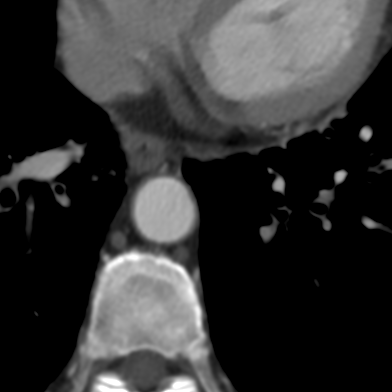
CT angiography of the chest, axial slice.
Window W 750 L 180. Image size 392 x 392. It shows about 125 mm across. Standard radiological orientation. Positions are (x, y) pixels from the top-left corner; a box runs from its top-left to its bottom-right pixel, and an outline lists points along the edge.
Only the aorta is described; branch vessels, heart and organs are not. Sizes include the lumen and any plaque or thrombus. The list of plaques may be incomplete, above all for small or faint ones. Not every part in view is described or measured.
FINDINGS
Descending thoracic aorta (137, 179)-(192, 239): single lumen, without aneurysm or stenosis, diameter about 19 mm.
Impression:
No aneurysm, dissection or stenosis here.